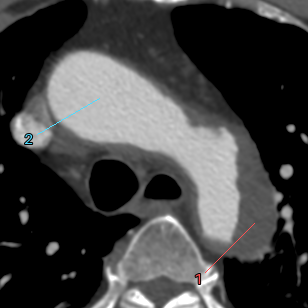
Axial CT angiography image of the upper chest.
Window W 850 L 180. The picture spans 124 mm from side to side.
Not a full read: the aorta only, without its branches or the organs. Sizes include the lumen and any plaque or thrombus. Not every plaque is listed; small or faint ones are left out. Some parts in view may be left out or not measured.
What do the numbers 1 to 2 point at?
1. Wall thickening in the aortic arch.
2. Contrast-filled lumen of the aortic arch.
Non-enhancing wall thickening in part of the aortic arch.